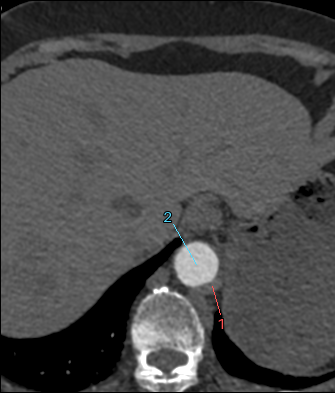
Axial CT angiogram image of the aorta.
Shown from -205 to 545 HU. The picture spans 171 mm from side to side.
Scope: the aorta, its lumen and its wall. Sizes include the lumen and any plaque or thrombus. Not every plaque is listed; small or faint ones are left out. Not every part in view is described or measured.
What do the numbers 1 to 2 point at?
1. Non-calcified wall material in the aorta.
2. Patent lumen of the aorta.
No aneurysm, dissection or stenosis here. Atherosclerosis, with non-calcified plaque or thrombus.